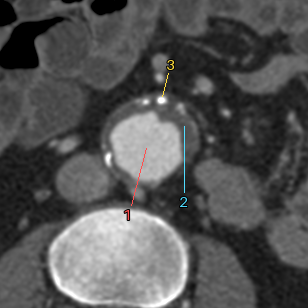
Transverse CT angiogram image through the abdomen.
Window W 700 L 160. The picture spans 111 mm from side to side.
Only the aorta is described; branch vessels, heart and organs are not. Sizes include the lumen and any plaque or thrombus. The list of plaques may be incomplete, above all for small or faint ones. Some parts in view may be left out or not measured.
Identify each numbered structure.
1. Lumen of the abdominal aorta.
2. Non-calcified plaque or thrombus in the abdominal aorta.
3. Calcified plaque in the abdominal aorta.
Aneurysm of the abdominal aorta. Calcified plaque and non-calcified plaque or thrombus.